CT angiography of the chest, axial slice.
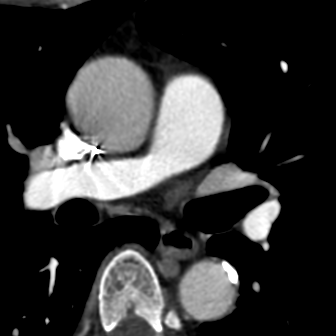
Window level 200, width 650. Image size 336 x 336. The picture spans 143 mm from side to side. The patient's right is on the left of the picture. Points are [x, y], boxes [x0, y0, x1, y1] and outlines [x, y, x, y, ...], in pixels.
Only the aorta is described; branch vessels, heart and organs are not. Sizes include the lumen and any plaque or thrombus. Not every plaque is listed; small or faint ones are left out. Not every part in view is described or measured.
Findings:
Ascending aorta outline [99, 59, 125, 59, 137, 67, 147, 81, 150, 91, 149, 116, 141, 140, 131, 147, 109, 150, 93, 145, 88, 140, 88, 124, 69, 104, 69, 89, 79, 73]: borderline in width, below aneurysm size; no dissection or stenosis, about 37 mm across.
Descending aorta outline [213, 258, 221, 258, 236, 270, 239, 291, 236, 299, 221, 314, 198, 319, 181, 301, 181, 282, 196, 264]: single lumen, without aneurysm or stenosis, measuring 28 by 23 mm. Lumen: [203, 292]. Wall calcification: [233, 277], on the left anterior side.
Summary:
Borderline calibre of the ascending aorta. Aortic wall calcification.